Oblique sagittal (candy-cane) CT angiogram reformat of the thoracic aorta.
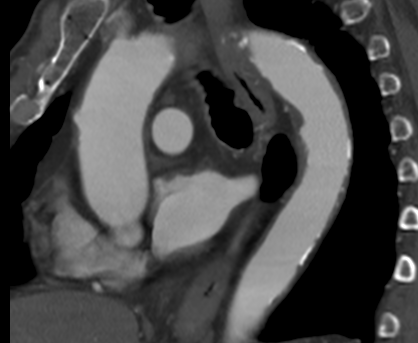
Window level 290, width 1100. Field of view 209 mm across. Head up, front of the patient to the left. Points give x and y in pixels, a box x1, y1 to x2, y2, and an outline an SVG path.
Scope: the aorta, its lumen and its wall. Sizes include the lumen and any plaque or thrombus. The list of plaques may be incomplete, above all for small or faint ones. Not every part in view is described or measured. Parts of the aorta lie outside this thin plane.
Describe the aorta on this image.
Ascending aorta outline M120 35H135L136 39L146 35L161 36L171 54L175 55V61L155 87L142 117L140 140L144 185L86 186L80 143L74 136L80 128L74 118L83 106L95 70L111 43Z: no aneurysm, dissection or stenosis, up to about 31 mm wide on this picture.
Aorta from the arch to the descending thoracic part outline M253 32L289 37L318 57L338 87L352 146L342 198L321 236L268 314L235 338L230 326L242 272L296 191L303 161L286 97L263 84L269 78L248 59L254 52L240 46L241 37Z: not aneurysmal, dissected or narrowed, up to about 26 mm wide on this picture. Non-calcified plaque or thrombus: outline M286 100L295 105L304 118L305 123L298 128L295 126L293 113L285 103Z; outline M299 135L305 142L307 168L301 184L297 187L296 183L303 161L298 141Z; (x=334, y=86). Calcified plaque: (x=301, y=48); (x=304, y=256); (x=348, y=153).